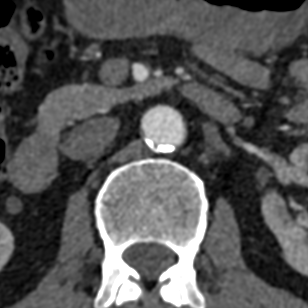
Transverse CT angiogram image through the abdomen.
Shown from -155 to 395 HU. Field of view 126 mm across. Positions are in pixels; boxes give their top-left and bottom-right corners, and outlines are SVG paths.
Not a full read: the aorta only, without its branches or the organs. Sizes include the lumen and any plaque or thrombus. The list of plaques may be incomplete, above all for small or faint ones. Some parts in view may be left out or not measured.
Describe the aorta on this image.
Abdominal aorta x1=143 y1=107 x2=181 y2=153: no aneurysm, dissection or stenosis, short axis about 16 mm (oblique cut). Contrast-filled lumen: outline M156 107H168L180 117L181 139L177 144H157L149 134H145L143 119Z, about 260 HU. Wall calcification: (x=163, y=148), on the posterior side.